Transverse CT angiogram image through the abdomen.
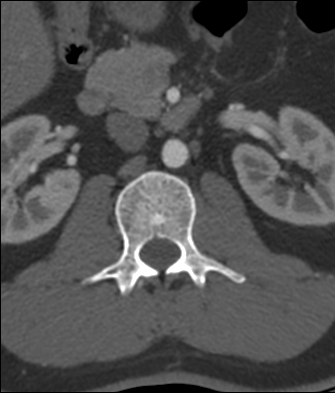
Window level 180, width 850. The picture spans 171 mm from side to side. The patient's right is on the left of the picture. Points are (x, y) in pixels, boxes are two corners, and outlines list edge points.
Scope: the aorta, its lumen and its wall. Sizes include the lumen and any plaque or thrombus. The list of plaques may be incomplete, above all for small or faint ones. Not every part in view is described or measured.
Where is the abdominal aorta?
(164, 140)-(186, 165).
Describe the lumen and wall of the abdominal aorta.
Contrast-filled lumen: near 310 HU.
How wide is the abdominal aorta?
Measuring 14 by 12 mm.
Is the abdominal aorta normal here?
Normal.